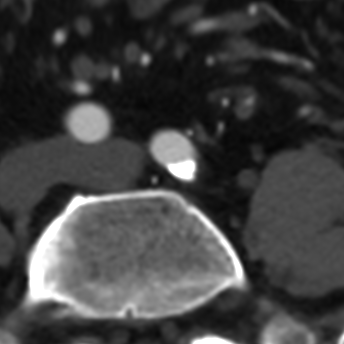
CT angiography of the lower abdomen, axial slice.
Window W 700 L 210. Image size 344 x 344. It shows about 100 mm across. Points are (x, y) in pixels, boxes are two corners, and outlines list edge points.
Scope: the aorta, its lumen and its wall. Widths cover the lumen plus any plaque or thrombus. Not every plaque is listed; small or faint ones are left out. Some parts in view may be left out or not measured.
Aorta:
Left iliac artery (158, 146): no dissection or stenosis seen.
Impression:
No dissection or stenosis here.